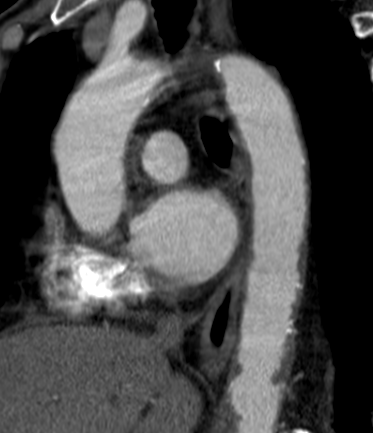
CT angiogram, oblique sagittal view along the aortic arch.
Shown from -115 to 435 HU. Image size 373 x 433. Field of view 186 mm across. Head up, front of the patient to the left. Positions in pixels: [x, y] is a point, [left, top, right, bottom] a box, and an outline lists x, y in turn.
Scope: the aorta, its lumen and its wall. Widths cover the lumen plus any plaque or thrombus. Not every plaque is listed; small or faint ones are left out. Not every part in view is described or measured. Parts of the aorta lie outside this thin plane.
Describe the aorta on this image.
[{"segment": "ascending aorta", "location": "[56, 52, 165, 183]", "finding": "not aneurysmal, dissected or narrowed", "size": "up to about 33 mm wide on this picture"},
{"segment": "aorta from the descending thoracic part to the diaphragm", "location": "outline [222, 52, 257, 59, 281, 80, 275, 83, 292, 110, 304, 162, 301, 236, 307, 237, 307, 258, 272, 432, 217, 430, 241, 341, 256, 230, 251, 152, 229, 106, 223, 74, 213, 65, 224, 58, 213, 55]", "finding": "no aneurysm, dissection or stenosis", "size": "up to about 28 mm wide on this picture", "non-calcified plaque or thrombus": "[230, 422]; [278, 377]; [302, 249]", "calcified plaque": "[217, 64]"}]